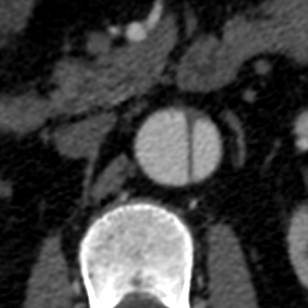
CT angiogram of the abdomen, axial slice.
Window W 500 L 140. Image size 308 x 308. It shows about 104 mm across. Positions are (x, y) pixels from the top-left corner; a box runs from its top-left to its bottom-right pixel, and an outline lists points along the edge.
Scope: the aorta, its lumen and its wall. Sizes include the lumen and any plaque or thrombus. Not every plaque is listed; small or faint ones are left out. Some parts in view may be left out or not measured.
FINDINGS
Abdominal aorta (136, 109)-(220, 185): dissection, about 28 mm across. True lumen: outline (196, 121) (208, 121) (214, 127) (219, 146) (214, 167) (200, 179) (193, 178) (192, 134), along the left wall, near 220 HU. False lumen: outline (164, 111) (180, 111) (186, 129) (188, 180) (176, 185) (154, 179) (136, 155) (138, 133) (150, 117), on the right side, about 210 HU. Non-calcified wall material: (191, 115), on the left anterior side.
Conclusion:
Dissection of the abdominal aorta.